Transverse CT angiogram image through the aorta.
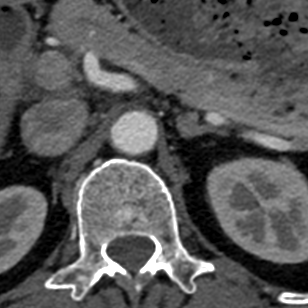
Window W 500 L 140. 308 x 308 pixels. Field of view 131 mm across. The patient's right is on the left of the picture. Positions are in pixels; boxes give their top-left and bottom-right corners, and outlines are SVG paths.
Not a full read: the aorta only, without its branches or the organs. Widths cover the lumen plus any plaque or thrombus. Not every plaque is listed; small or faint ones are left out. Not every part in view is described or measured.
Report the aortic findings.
[{"segment": "aorta", "location": "x1=113 y1=114 x2=156 y2=152", "finding": "not aneurysmal, dissected or narrowed", "size": "measuring 19 by 17 mm", "lumen": "near 250 HU"}]